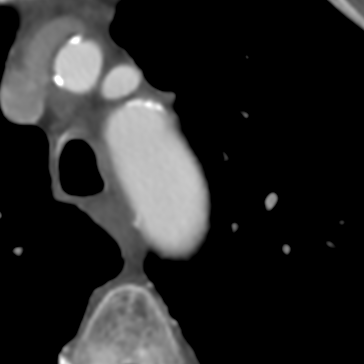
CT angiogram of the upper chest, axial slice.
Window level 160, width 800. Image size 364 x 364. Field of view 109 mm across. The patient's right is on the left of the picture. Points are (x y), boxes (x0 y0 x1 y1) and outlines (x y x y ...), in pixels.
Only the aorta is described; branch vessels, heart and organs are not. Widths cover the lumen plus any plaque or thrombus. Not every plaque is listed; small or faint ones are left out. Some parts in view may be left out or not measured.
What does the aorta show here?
Aortic arch outline (130 92 158 97 167 104 171 110 167 129 198 175 200 219 184 246 161 243 132 221 134 202 109 142 109 120 125 104): single lumen, without aneurysm or stenosis, cut lengthwise, about 21 mm wide. Lumen: about 360 HU.